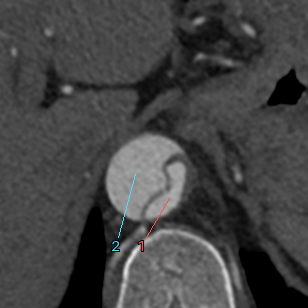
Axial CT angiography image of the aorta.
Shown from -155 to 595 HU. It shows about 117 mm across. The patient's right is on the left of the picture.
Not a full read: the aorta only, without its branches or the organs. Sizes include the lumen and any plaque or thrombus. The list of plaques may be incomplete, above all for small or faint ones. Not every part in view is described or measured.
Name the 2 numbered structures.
1. True lumen of the aorta.
2. False lumen of the aorta.
Dissection of the aorta.